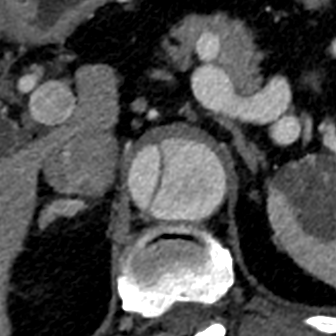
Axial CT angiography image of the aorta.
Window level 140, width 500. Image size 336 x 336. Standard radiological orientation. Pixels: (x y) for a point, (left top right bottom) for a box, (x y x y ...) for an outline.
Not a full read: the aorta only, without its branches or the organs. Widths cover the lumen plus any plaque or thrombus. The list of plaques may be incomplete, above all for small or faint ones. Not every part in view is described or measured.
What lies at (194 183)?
False lumen of the aorta.
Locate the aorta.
(127 133 226 223).
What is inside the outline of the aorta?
True lumen: (144 176), along the right wall, about 220 HU. False lumen: outline (176 136 208 146 222 162 226 175 226 192 222 200 208 216 203 216 197 222 156 219 143 210 143 206 159 192 166 173 164 159 155 145), along the left wall, about 200 HU.
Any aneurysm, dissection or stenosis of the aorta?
Dissection, with two lumens.